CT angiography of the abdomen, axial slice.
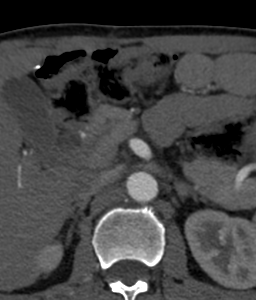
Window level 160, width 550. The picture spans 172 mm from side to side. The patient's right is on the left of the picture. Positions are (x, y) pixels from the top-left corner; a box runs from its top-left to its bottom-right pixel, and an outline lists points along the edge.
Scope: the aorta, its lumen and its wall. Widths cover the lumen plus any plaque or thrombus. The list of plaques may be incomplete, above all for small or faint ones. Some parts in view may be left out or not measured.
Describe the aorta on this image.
[{"segment": "abdominal aorta", "location": "(128, 173)-(156, 199)", "finding": "normal", "size": "measuring 20 by 18 mm"}]